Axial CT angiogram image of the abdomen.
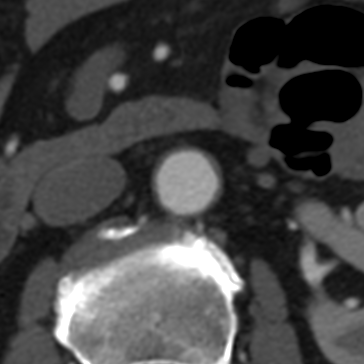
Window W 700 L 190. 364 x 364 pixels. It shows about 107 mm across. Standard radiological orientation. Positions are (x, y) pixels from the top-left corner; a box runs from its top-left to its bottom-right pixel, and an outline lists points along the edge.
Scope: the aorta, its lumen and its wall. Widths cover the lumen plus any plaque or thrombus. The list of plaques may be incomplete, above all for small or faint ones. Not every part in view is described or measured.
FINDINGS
Abdominal aorta (159, 153)-(215, 211): not aneurysmal, dissected or narrowed, 18 x 17 mm.
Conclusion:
No aneurysm, dissection or stenosis here.